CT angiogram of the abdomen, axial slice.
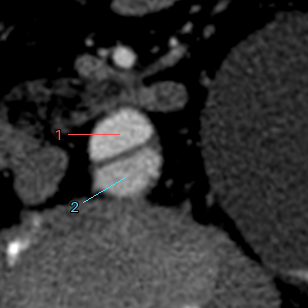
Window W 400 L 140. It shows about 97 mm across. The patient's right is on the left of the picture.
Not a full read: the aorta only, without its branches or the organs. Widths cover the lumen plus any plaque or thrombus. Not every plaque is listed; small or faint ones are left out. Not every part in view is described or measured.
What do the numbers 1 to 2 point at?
1. True lumen of the abdominal aorta.
2. False lumen of the abdominal aorta.
Dissection of the abdominal aorta.